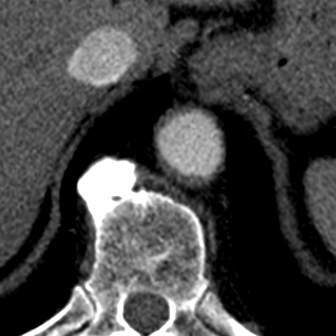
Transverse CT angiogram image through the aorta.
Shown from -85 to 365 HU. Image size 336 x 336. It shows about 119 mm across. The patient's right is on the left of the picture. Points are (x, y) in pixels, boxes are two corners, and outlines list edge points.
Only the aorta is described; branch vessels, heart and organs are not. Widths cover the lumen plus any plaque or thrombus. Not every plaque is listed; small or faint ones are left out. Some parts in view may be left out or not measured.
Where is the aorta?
(160, 115)-(221, 174).
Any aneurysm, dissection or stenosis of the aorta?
Single lumen, without aneurysm or stenosis.
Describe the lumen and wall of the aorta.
Patent lumen: about 210 HU.
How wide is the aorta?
About 21 mm across.